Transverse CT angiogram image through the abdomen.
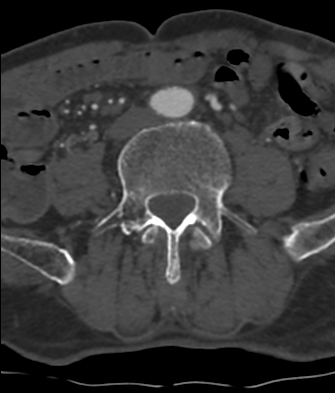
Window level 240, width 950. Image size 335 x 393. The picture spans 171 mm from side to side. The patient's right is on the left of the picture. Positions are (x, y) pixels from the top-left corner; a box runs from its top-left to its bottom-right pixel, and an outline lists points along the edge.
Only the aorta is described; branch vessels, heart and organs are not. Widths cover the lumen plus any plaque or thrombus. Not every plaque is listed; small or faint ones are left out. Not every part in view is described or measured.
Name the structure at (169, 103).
Contrast-filled lumen of the abdominal aorta.
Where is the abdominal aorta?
(149, 85)-(193, 117).
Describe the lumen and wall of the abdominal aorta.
Contrast-filled lumen: about 360 HU.
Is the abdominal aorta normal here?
Not aneurysmal, dissected or narrowed.
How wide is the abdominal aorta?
About 17 mm wide, cut at a slant.